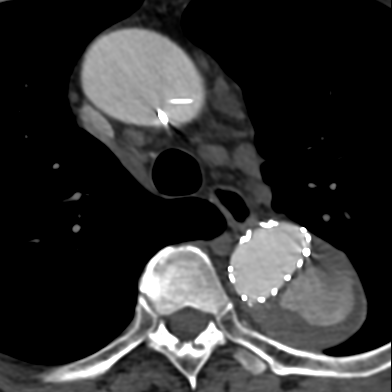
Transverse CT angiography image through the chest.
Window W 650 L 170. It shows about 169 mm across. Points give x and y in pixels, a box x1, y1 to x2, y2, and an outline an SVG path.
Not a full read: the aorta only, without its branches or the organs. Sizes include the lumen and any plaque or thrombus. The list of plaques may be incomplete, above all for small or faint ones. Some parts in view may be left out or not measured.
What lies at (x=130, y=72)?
Patent lumen of the ascending aorta.
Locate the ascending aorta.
x1=82 y1=30 x2=203 y2=127.
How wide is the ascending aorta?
Short axis about 40 mm (oblique cut).
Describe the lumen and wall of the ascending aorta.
Patent lumen: near 260 HU.
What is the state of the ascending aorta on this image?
Wider than usual; no dissection or stenosis.
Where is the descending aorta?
x1=232 y1=223 x2=365 y2=346.
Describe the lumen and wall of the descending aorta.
True lumen: outline M277 223L296 226L310 245L294 261L296 268L291 273H279L284 283L278 288L268 285L270 296L258 295L254 303L247 299L246 292L235 289L232 254L256 230Z, along the right anterior wall. False lumen: outline M310 268L328 297L322 301L324 310L330 313L334 309L332 306L342 291L351 295L349 310L341 320L330 324L311 322L300 313L302 307L292 310L280 304L297 277L313 276L307 272Z, on the left posterior side, about 170 HU. Non-calcified plaque or thrombus: (x=328, y=270), on the left anterior side, near 60 HU. A stent is in place; its struts show as bright spots around the lumen.
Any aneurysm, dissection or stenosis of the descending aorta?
Dissected and aneurysmal.
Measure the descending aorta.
Measuring 64 by 45 mm.
The ascending aorta is spared here and on the rest of the scan: Stanford type B.